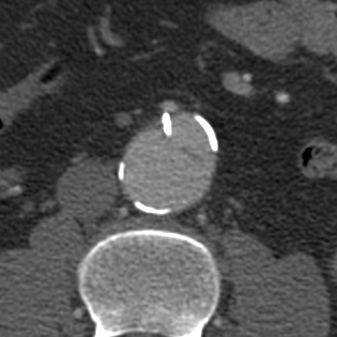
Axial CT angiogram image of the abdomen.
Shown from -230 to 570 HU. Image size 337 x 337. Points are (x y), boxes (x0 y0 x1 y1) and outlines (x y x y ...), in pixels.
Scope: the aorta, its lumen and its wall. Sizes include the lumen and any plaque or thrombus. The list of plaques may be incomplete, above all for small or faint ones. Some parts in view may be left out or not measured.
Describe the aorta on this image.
Abdominal aorta outline (160 109 175 114 195 111 207 121 214 137 214 168 210 183 196 202 174 212 146 216 130 204 114 172 116 163 125 156 132 140 153 126): dissection. True lumen: (190 141), on the left anterior side, about 190 HU. False lumen: (172 181), on the posterior side, about 190 HU. Calcified plaque: (121 173), on the right side; (139 205), along the right posterior wall; (166 120), on the anterior side; (213 142), on the left anterior side.